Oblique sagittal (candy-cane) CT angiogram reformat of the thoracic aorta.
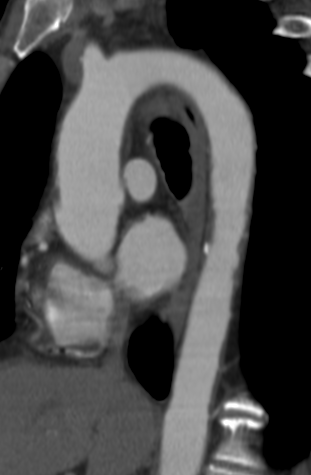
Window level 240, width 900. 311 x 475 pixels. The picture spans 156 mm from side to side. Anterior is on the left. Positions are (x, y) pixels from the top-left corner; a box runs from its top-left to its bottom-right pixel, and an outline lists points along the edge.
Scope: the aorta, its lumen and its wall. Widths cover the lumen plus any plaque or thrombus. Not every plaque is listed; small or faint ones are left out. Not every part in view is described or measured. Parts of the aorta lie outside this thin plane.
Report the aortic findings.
Aorta from the ascending part to the descending thoracic part: outline (143, 50) (176, 52) (203, 63) (238, 98) (252, 131) (237, 283) (229, 295) (218, 391) (208, 413) (211, 429) (195, 474) (160, 474) (165, 414) (210, 222) (212, 146) (192, 96) (163, 81) (129, 106) (118, 150) (123, 201) (102, 259) (75, 251) (55, 218) (59, 136) (82, 78) (95, 62)
- finding: not aneurysmal, dissected or narrowed
- size: up to about 31 mm wide on this picture
- non-calcified plaque or thrombus: outline (212, 206) (214, 208) (214, 230) (211, 243) (208, 244) (206, 238) (210, 222) (209, 211); (214, 391); (218, 373)